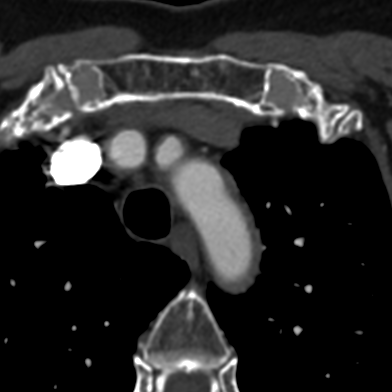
Transverse CT angiogram image through the upper chest.
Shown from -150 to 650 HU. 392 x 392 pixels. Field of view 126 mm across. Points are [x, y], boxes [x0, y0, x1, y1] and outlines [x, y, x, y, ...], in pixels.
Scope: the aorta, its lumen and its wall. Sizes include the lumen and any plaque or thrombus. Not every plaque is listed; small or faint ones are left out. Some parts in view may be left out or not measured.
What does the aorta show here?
Aortic arch: outline [187, 165, 207, 165, 219, 175, 221, 194, 236, 209, 244, 225, 248, 255, 240, 272, 227, 274, 218, 267, 201, 227, 180, 196, 178, 176]
- finding: single lumen, without aneurysm or stenosis
- size: cut off-center by this plane
- patent lumen: near 360 HU